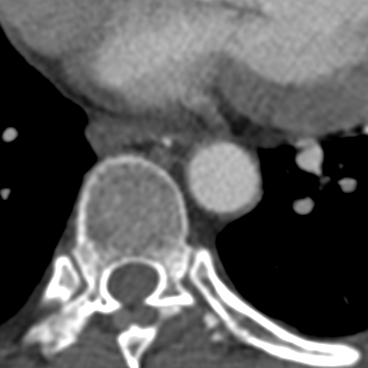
CT angiogram of the chest, axial slice.
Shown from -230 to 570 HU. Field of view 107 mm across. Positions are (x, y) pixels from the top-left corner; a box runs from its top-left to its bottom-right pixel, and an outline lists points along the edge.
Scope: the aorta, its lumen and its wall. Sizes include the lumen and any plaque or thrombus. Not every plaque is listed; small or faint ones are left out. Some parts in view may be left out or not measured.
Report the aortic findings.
Descending aorta (188, 143)-(256, 211): normal, about 20 mm across.